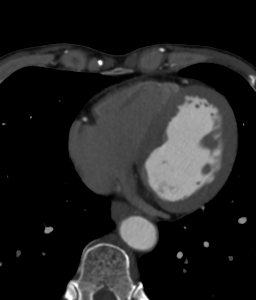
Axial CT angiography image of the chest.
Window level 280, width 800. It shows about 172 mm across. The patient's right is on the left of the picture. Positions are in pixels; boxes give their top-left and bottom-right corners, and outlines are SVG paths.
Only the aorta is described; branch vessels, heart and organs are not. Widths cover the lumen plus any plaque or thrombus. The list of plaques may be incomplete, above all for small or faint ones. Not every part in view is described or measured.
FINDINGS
Descending aorta outline M130 217L143 218L153 226L155 239L149 247L144 249L135 248L122 237L120 232L121 225Z: not aneurysmal, dissected or narrowed, 25 x 20 mm.
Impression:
No aneurysm, dissection or stenosis here.